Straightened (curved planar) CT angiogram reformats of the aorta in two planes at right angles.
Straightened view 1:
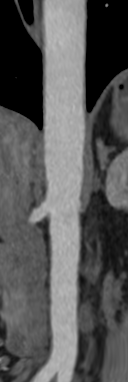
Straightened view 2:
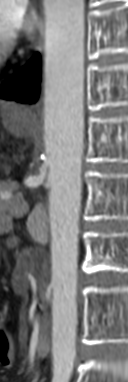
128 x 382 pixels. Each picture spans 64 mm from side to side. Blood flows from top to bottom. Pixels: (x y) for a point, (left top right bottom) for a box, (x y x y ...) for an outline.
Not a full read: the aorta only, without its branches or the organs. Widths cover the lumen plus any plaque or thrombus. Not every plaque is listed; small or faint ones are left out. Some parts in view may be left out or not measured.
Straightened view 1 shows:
Aorta from the descending thoracic part to the abdominal part (43 0 87 381): no aneurysm, dissection or stenosis, greatest width here about 19 mm.
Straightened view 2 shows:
Aorta from the descending thoracic part to the abdominal part (43 0 86 381): no aneurysm, dissection or stenosis, greatest width here about 20 mm.
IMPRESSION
No aneurysm, dissection or stenosis here.